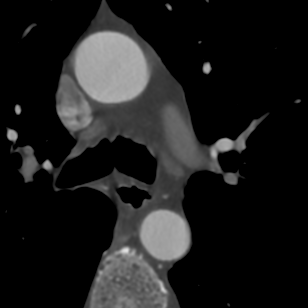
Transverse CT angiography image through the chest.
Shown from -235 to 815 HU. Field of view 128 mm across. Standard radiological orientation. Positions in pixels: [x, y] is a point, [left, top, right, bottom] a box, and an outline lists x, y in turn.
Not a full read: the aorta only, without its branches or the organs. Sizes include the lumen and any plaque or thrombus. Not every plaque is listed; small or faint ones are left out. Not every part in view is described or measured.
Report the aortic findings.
Ascending aorta [75, 29, 148, 102]: single lumen, without aneurysm or stenosis, diameter about 31 mm. Contrast-filled lumen: about 450 HU.
Descending thoracic aorta [141, 210, 187, 259]: single lumen, without aneurysm or stenosis, about 20 mm across.